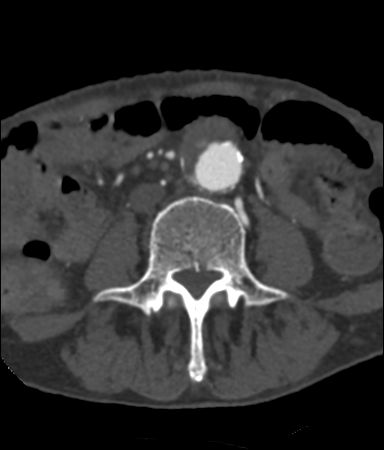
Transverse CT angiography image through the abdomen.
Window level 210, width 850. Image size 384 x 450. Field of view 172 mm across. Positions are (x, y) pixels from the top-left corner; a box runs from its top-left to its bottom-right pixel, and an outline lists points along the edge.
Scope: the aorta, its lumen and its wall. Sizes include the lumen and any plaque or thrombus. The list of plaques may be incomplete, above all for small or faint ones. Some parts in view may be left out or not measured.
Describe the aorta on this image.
Abdominal aorta (177, 119)-(242, 191): aneurysmal dilatation, 34 x 29 mm. Lumen: outline (225, 141) (230, 143) (240, 165) (239, 177) (232, 187) (229, 186) (232, 182) (229, 178) (221, 180) (217, 189) (213, 188) (215, 181) (209, 179) (208, 187) (204, 188) (198, 180) (195, 165) (210, 144), along the left posterior wall. Non-calcified wall material: outline (201, 119) (220, 119) (226, 122) (236, 132) (237, 138) (221, 135) (218, 141) (210, 143) (194, 165) (195, 174) (187, 175) (182, 170) (186, 165) (185, 152) (182, 149) (177, 151) (177, 144) (185, 129), on the right anterior side, about 50 HU. Wall calcification: (240, 158), along the left wall.